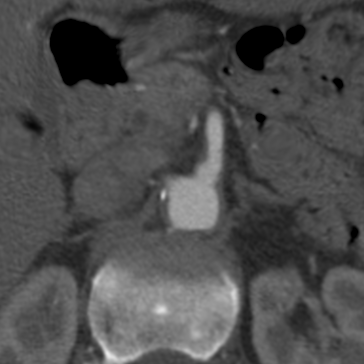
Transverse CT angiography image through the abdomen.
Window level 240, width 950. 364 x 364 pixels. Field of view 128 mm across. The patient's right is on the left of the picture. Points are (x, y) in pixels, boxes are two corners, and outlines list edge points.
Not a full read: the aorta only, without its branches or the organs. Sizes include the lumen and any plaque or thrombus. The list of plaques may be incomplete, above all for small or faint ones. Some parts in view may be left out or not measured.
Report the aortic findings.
Abdominal aorta (159, 172)-(217, 234): not aneurysmal, dissected or narrowed, measuring 23 by 21 mm. Patent lumen: about 350 HU. Non-calcified plaque or thrombus: outline (164, 202) (168, 203) (171, 225) (163, 220) (159, 211) (159, 204), on the right side.